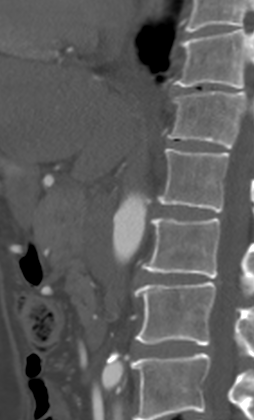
CT angiography of the abdomen, sagittal view.
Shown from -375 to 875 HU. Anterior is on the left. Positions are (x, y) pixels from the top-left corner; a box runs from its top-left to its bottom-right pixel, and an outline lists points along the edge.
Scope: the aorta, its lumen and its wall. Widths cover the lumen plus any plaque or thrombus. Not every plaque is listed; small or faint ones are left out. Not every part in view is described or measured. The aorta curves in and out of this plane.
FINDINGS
Abdominal aorta outline (130, 191) (137, 191) (148, 197) (145, 231) (134, 254) (127, 262) (121, 262) (113, 253) (112, 221) (114, 213): not aneurysmal, dissected or narrowed.
Abdominal aorta outline (110, 353) (118, 353) (122, 356) (122, 376) (125, 378) (123, 388) (119, 392) (101, 388) (103, 361): not aneurysmal, dissected or narrowed, cut off-center by this plane. Wall calcification: (111, 359).
IMPRESSION
No aneurysm, dissection or stenosis here. Atherosclerosis, with calcified plaque.